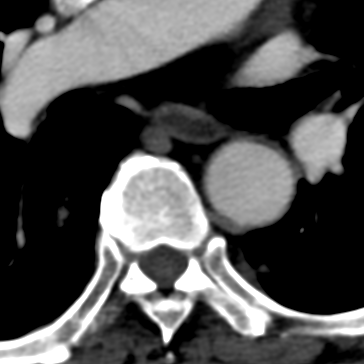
CT angiography of the chest, axial slice.
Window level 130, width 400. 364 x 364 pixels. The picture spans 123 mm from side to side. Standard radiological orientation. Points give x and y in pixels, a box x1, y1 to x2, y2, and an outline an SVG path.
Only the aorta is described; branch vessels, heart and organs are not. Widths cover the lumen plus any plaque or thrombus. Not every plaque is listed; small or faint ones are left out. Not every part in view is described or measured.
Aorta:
Descending aorta x1=208 y1=138 x2=292 y2=226: no aneurysm, dissection or stenosis, diameter about 30 mm. Lumen: about 180 HU. Non-calcified wall material: (x=265, y=144), on the anterior side.
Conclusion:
No aneurysm, dissection or stenosis here. Atherosclerosis, with non-calcified plaque or thrombus.